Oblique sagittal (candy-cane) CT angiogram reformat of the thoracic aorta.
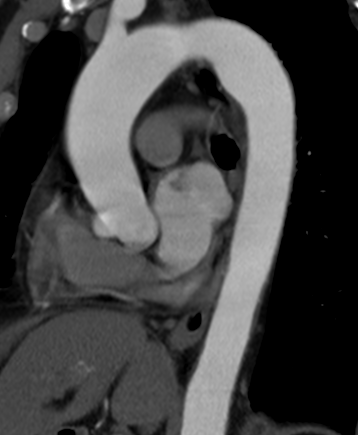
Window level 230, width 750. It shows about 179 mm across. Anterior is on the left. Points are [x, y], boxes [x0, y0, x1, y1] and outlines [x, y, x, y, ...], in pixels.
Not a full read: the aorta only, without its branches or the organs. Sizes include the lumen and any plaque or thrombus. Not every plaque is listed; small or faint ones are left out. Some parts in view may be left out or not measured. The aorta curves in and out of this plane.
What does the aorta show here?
Aorta from the ascending part to the diaphragm: outline [210, 21, 248, 30, 278, 62, 292, 103, 291, 165, 222, 434, 182, 434, 187, 395, 230, 270, 244, 205, 247, 112, 222, 83, 215, 62, 191, 54, 171, 66, 138, 107, 127, 154, 71, 154, 69, 124, 79, 80, 108, 30, 123, 27, 134, 35, 147, 27, 188, 29]
- finding: single lumen, without aneurysm or stenosis
- size: greatest width here about 33 mm